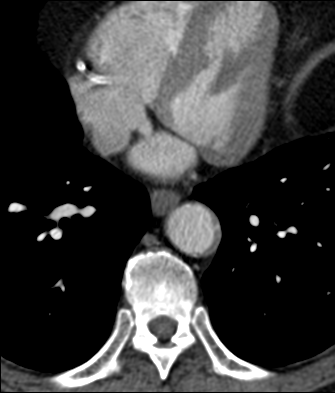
Axial CT angiogram image of the chest.
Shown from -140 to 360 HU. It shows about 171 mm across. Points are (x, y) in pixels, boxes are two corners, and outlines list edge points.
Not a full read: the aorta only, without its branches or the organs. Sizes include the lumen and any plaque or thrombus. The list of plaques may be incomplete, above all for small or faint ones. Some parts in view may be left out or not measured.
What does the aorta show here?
Descending aorta: (169, 204)-(216, 254)
- finding: no aneurysm, dissection or stenosis
- size: 27 x 23 mm
- contrast-filled lumen: near 190 HU